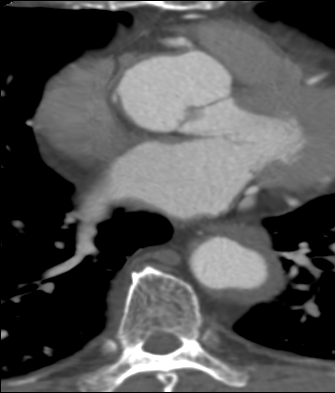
Transverse CT angiography image through the chest.
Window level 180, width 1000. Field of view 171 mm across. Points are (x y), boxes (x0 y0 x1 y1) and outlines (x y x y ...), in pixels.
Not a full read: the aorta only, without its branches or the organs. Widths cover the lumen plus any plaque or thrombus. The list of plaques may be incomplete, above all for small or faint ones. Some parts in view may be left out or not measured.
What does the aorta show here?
Descending thoracic aorta (189 237 281 302): wider than usual, short axis about 33 mm (oblique cut). Patent lumen: outline (214 237 228 238 244 248 256 252 264 260 265 279 253 287 217 289 202 283 191 267 191 257 199 245), on the right anterior side. Non-calcified wall material: (261 292), on the left posterior side, about 50 HU.